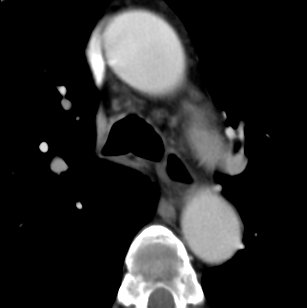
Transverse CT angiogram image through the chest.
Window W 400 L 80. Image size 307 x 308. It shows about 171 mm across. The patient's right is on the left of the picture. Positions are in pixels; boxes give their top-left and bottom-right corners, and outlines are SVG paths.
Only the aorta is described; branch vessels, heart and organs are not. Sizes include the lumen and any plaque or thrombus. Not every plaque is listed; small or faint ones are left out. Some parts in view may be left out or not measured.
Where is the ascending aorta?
x1=100 y1=11 x2=184 y2=92.
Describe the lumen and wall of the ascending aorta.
Patent lumen: about 190 HU.
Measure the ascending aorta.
About 40 mm wide, cut at a slant.
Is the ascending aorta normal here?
Mildly dilated; no dissection or stenosis.
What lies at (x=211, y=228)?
Patent lumen of the descending aorta.
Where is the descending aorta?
x1=182 y1=191 x2=239 y2=261.
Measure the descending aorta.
Short axis about 30 mm (oblique cut).
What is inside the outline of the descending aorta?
Patent lumen: near 160 HU.
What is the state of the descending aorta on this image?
Single lumen, without aneurysm or stenosis.